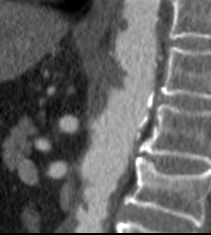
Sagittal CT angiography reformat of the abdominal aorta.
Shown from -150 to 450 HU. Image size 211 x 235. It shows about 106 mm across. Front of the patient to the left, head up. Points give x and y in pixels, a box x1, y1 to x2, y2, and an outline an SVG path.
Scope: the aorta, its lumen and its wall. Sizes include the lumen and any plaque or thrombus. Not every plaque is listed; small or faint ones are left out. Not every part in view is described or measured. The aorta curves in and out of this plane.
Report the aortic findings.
Aorta from the descending thoracic part to the abdominal part outline M122 0H159L163 7V24L155 28L160 51L155 58L159 64L154 67L148 119L142 136L132 143L135 146L124 165L131 169L103 232H59L69 219L84 178L85 155L93 141L90 113L100 96L108 40Z: mild dilatation in the abdominal part, up to about 26 mm wide on this picture. Contrast-filled lumen: (x=109, y=152), about 230 HU. Non-calcified plaque or thrombus: (x=72, y=223); (x=113, y=77); (x=113, y=198). Calcified plaque: (x=145, y=119); (x=150, y=101).